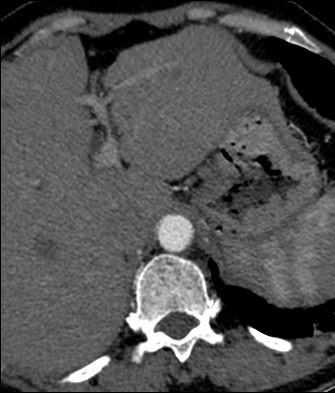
Transverse CT angiography image through the aorta.
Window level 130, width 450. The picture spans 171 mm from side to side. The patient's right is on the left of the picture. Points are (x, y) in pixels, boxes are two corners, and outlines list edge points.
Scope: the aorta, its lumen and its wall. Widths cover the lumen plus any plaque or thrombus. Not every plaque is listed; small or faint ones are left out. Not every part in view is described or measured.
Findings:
Aorta outline (166, 215) (184, 216) (193, 228) (193, 236) (189, 243) (178, 252) (165, 249) (157, 237) (156, 224): single lumen, without aneurysm or stenosis, 20 x 19 mm.
Impression:
No aneurysm, dissection or stenosis here.